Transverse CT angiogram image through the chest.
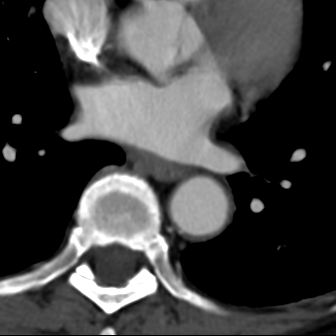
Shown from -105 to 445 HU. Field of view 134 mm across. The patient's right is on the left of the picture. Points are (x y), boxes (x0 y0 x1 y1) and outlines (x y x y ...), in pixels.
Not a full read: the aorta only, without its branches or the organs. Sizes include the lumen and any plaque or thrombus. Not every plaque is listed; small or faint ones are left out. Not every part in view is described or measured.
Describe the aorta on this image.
Descending aorta (171 178 231 236): not aneurysmal, dissected or narrowed, about 24 mm across. Patent lumen: about 260 HU.